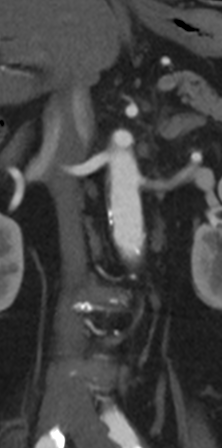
CT angiography of the abdomen, coronal view.
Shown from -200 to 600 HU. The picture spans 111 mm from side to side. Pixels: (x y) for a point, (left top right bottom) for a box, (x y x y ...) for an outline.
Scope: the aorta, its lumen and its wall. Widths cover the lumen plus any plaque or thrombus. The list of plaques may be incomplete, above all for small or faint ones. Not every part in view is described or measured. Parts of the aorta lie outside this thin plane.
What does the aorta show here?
Abdominal aorta: (104 132 145 253)
- finding: not aneurysmal, dissected or narrowed
- size: greatest width here about 17 mm
- non-calcified wall material: (108 188)
- wall calcification: (110 213)